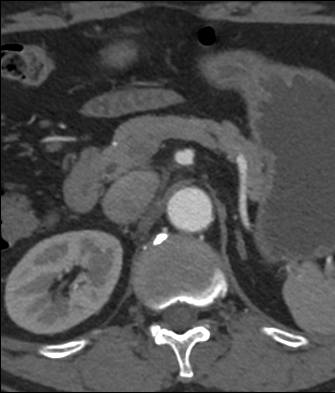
Axial CT angiography image of the abdomen.
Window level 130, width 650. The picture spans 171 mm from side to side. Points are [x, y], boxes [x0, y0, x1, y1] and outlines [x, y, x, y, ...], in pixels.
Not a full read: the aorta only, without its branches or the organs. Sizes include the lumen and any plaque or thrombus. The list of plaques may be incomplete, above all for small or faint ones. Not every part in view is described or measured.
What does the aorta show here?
Abdominal aorta: [169, 189, 210, 230]
- finding: single lumen, without aneurysm or stenosis
- size: about 22 mm across
- patent lumen: near 280 HU